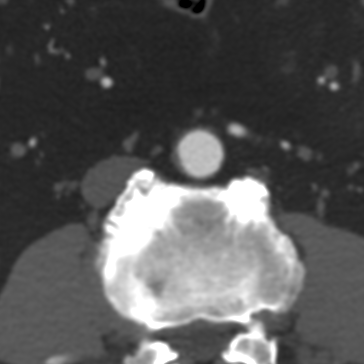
CT angiogram of the abdomen, axial slice.
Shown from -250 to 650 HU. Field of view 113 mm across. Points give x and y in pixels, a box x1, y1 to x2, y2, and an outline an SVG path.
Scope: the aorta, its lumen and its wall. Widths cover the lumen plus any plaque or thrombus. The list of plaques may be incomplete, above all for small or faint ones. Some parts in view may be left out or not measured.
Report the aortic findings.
Abdominal aorta outline M191 131H207L222 148L220 164L209 175H191L180 164L178 144Z: not aneurysmal, dissected or narrowed, about 14 mm across.